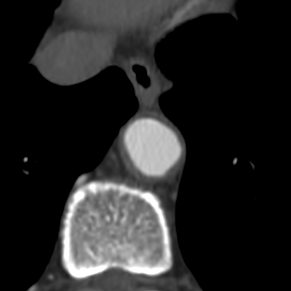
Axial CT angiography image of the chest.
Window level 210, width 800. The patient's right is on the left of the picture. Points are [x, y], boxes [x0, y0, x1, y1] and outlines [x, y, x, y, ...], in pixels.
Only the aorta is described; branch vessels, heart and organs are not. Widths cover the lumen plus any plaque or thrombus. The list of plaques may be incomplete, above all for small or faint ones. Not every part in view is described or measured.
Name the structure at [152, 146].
Patent lumen of the descending thoracic aorta.
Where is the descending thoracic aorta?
Outline [140, 119, 152, 119, 161, 124, 171, 131, 180, 147, 173, 164, 161, 173, 144, 173, 130, 156, 126, 133].
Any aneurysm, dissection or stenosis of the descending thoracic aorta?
Single lumen, without aneurysm or stenosis.
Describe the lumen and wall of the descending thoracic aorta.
Patent lumen: near 410 HU.